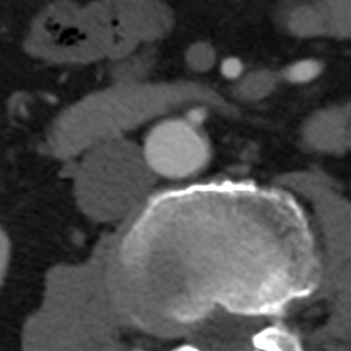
CT angiography of the abdomen, axial slice.
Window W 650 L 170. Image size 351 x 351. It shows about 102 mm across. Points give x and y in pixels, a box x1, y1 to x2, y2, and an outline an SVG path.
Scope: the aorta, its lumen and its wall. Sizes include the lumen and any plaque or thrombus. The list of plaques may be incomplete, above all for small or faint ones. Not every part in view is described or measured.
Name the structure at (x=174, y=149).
Patent lumen of the abdominal aorta.
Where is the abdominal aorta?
Outline M167 119H183L206 131L209 163L203 169L187 176H164L148 164L145 141Z.
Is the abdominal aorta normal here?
Not aneurysmal, dissected or narrowed.
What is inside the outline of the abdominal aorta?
Patent lumen: about 250 HU.
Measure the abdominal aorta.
Measuring 20 by 17 mm.